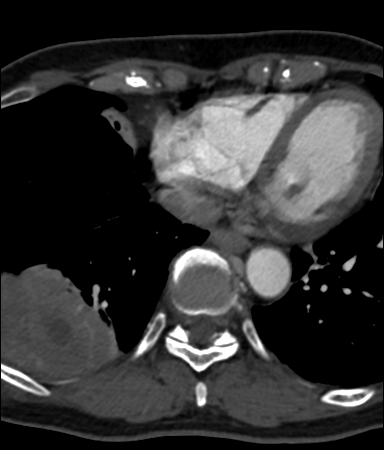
CT angiogram of the chest, axial slice.
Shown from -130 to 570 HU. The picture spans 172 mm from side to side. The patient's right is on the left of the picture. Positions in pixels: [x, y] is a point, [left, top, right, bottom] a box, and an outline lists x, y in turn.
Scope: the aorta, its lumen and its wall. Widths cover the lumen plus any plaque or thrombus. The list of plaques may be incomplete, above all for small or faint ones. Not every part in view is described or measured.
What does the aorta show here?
Descending thoracic aorta [248, 249, 287, 294]: not aneurysmal, dissected or narrowed, 21 x 18 mm.